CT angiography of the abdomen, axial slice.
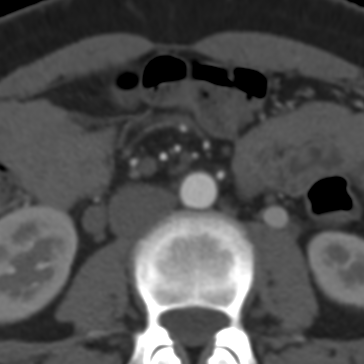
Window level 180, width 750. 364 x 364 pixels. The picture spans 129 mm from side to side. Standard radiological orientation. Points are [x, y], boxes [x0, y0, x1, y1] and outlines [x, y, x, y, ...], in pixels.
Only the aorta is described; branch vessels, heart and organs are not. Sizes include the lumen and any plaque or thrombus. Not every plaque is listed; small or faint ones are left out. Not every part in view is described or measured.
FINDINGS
Abdominal aorta [183, 174, 214, 207]: unremarkable, measuring 13 by 11 mm.
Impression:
Normal aorta here.